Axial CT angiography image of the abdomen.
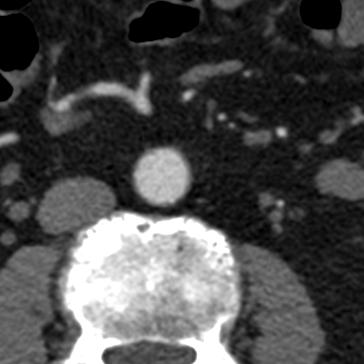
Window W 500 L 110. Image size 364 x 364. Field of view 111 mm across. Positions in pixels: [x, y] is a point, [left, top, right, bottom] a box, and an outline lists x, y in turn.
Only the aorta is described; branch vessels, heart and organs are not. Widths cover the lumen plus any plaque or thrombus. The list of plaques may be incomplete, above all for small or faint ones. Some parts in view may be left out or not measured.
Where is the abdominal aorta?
Outline [158, 150, 175, 152, 185, 166, 185, 186, 171, 202, 156, 202, 146, 197, 138, 184, 140, 161].
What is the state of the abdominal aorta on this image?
Not aneurysmal, dissected or narrowed.
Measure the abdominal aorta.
Diameter about 16 mm.
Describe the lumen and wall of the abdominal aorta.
Lumen: near 230 HU.